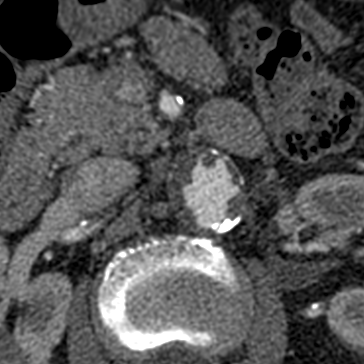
CT angiography of the abdomen, axial slice.
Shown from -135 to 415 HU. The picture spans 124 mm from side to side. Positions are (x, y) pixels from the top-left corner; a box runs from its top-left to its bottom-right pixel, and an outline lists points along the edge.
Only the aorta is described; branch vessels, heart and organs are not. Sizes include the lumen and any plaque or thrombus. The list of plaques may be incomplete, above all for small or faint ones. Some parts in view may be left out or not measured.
Aorta:
Abdominal aorta outline (210, 149) (219, 149) (239, 177) (241, 218) (225, 230) (187, 221) (171, 201) (171, 181) (175, 173) (187, 161) (205, 155): wall thickened by plaque or thrombus, with at most mild narrowing of the lumen, diameter about 26 mm. Lumen: outline (218, 159) (223, 161) (230, 175) (229, 181) (237, 191) (225, 202) (222, 219) (200, 226) (196, 222) (198, 212) (187, 204) (184, 187) (193, 182) (193, 171) (198, 164) (212, 169), taking 50% of the vessel's area. Non-calcified wall material: outline (191, 159) (197, 160) (192, 182) (182, 189) (186, 205) (193, 210) (194, 222) (187, 221) (171, 201) (171, 181), on the right side; (208, 162), on the anterior side; (232, 202), on the left side. Wall calcification: (227, 224), along the left posterior wall.
Summary:
Wall thickening (plaque or thrombus) of the abdominal aorta. Aortic wall calcification.